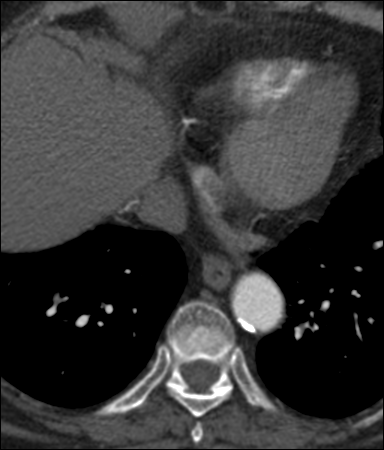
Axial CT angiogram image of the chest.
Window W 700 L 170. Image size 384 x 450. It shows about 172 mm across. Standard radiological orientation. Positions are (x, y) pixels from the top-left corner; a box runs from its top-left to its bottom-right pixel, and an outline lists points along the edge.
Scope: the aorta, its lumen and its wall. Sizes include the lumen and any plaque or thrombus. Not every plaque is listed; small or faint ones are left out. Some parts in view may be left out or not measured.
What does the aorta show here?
Descending aorta outline (249, 276) (263, 276) (273, 285) (281, 300) (279, 317) (275, 323) (255, 332) (243, 329) (234, 311) (237, 287): no aneurysm, dissection or stenosis, about 21 mm wide, cut at a slant. Calcified plaque: (248, 327), on the right posterior side.